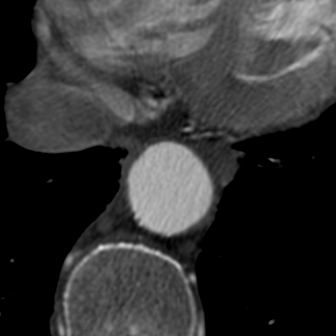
Transverse CT angiography image through the chest.
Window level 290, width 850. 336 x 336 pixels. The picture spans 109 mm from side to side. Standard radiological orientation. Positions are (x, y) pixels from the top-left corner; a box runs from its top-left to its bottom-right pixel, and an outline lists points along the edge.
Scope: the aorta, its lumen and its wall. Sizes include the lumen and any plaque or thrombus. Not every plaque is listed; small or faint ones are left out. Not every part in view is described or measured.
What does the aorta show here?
Descending aorta (128, 142)-(212, 238): not aneurysmal, dissected or narrowed, diameter about 29 mm. Lumen: about 420 HU.